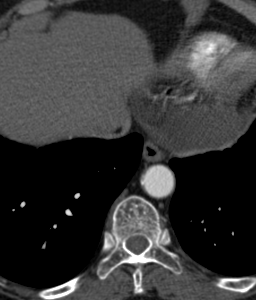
Transverse CT angiography image through the chest.
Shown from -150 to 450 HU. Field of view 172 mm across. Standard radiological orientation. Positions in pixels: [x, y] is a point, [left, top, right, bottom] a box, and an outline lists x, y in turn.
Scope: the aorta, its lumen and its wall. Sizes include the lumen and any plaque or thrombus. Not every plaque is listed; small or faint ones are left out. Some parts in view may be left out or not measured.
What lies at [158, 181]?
Patent lumen of the descending aorta.
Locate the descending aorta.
[143, 166, 172, 196].
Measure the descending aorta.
21 x 20 mm.
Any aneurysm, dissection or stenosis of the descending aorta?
Not aneurysmal, dissected or narrowed.
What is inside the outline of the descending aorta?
Patent lumen: near 290 HU.